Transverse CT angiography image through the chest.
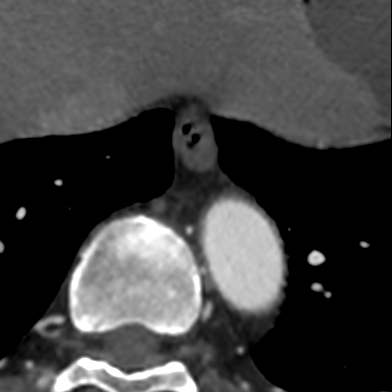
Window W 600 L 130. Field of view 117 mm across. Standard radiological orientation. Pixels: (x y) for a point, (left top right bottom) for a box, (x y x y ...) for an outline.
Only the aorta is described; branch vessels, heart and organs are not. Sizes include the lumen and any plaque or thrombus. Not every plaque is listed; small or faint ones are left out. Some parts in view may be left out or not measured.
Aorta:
Descending aorta outline (222 203 242 203 251 208 274 237 281 273 276 292 265 303 240 306 221 290 210 270 205 251 207 215): single lumen, without aneurysm or stenosis, about 21 mm wide, cut at a slant. Patent lumen: about 290 HU.
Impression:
No aneurysm, dissection or stenosis here.